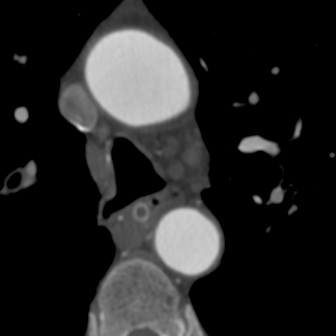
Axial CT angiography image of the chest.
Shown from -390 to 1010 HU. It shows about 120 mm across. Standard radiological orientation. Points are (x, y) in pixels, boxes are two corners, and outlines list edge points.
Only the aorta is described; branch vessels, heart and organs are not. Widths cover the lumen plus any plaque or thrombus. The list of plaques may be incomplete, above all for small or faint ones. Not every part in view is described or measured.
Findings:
Ascending aorta (84, 29)-(190, 125): single lumen, without aneurysm or stenosis, short axis about 33 mm (oblique cut).
Descending aorta (153, 208)-(220, 274): single lumen, without aneurysm or stenosis, about 24 mm across.
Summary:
No aneurysm, dissection or stenosis here.